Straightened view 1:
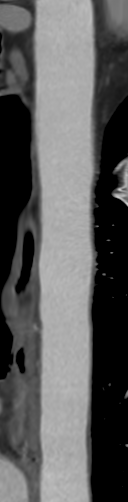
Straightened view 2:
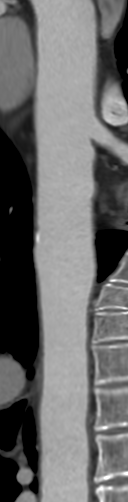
CT angiogram: the aorta straightened along its center line, two perpendicular views.
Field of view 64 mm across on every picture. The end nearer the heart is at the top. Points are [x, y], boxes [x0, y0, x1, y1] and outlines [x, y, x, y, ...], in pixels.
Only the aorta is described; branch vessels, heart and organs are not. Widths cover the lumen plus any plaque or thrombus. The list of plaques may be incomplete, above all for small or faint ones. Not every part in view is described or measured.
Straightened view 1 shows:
Aorta from the ascending part to the descending thoracic part outline [38, 0, 89, 0, 91, 11, 91, 171, 87, 202, 87, 238, 91, 255, 86, 300, 87, 387, 83, 434, 87, 501, 42, 501, 41, 493, 44, 325, 39, 265, 44, 215, 40, 118, 37, 115]: single lumen, without aneurysm or stenosis, greatest width here about 28 mm.
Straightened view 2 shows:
Aorta from the ascending part to the descending thoracic part outline [33, 0, 87, 0, 93, 20, 91, 108, 98, 125, 88, 142, 92, 153, 89, 170, 92, 194, 87, 205, 93, 270, 84, 311, 85, 385, 89, 392, 83, 417, 87, 456, 86, 501, 42, 501, 45, 325, 35, 236, 40, 220, 41, 173, 38, 146, 39, 17]: single lumen, without aneurysm or stenosis, greatest width here about 28 mm. Wall calcification: [38, 238].
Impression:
No aneurysm, dissection or stenosis here. Atherosclerosis, with calcified plaque.